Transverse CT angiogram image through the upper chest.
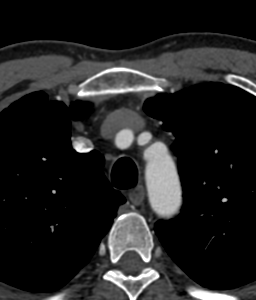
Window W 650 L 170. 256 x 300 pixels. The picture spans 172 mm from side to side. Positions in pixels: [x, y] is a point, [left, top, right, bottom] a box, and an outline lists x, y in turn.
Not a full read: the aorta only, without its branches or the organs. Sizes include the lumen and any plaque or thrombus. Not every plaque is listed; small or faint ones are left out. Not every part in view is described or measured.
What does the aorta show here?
Aortic arch [144, 142, 180, 215]: not aneurysmal, dissected or narrowed, cut lengthwise, about 21 mm wide.